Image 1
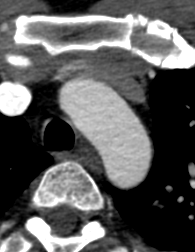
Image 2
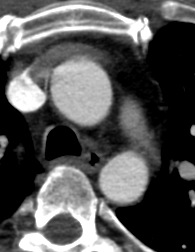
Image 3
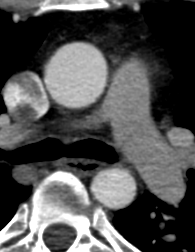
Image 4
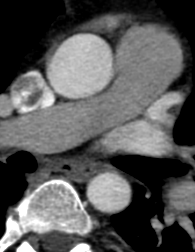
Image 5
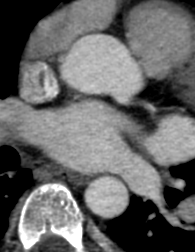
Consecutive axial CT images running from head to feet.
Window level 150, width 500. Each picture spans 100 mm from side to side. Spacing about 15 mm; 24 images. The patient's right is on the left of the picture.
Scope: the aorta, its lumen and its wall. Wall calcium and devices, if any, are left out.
Images 1 to 5: ascending aorta, aortic arch and descending thoracic aorta.
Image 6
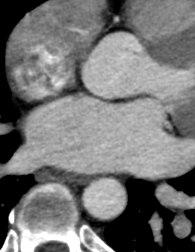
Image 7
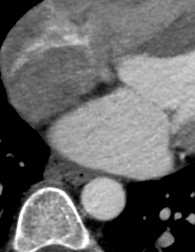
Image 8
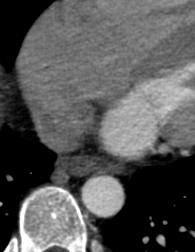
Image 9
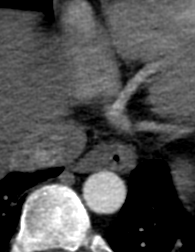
Images 6 to 9: proximal ascending aorta and descending thoracic aorta.
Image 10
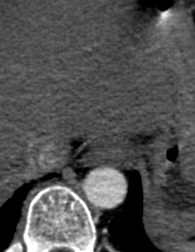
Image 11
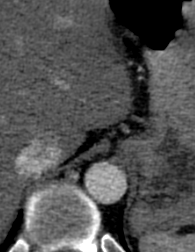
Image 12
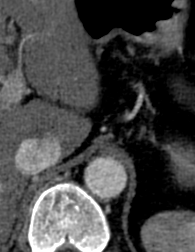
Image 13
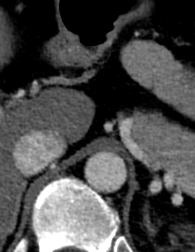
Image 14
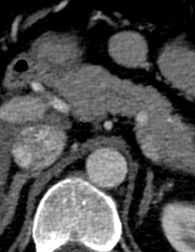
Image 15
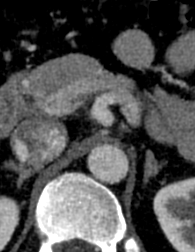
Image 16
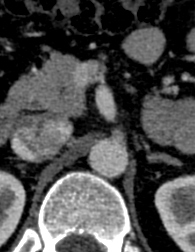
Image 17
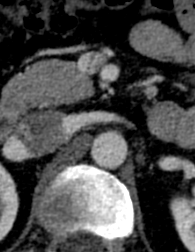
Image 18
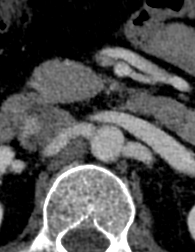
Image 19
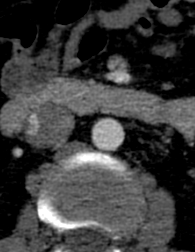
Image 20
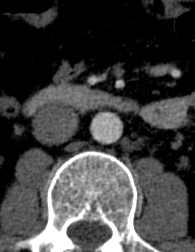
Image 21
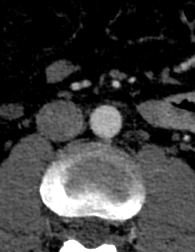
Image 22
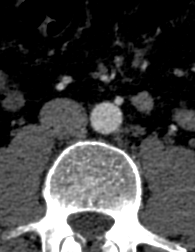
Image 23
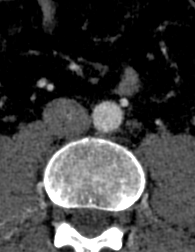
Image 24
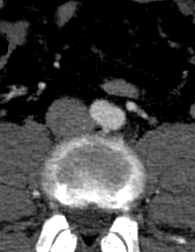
Images 20-24 pass through the abdominal aorta.
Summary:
Arterial phase. Attenuation in the aorta is near 230 HU. Normal aorta; the patient is younger than 30.